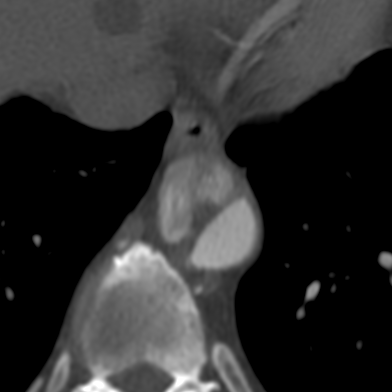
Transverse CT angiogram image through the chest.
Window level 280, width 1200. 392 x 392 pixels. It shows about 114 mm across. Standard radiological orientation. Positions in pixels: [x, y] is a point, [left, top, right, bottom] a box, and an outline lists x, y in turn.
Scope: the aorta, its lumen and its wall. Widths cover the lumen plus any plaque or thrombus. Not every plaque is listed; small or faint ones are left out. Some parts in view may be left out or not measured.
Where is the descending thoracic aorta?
[161, 159, 254, 268].
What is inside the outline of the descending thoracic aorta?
True lumen: outline [240, 198, 249, 205, 254, 217, 254, 240, 249, 252, 239, 262, 219, 268, 191, 264, 200, 235], on the left posterior side. False lumen: [198, 176], along the right anterior wall, near 220 HU. Non-calcified wall material: outline [192, 191, 212, 201, 224, 199, 227, 205, 199, 235, 188, 260, 169, 244, 186, 231, 185, 212], on the right posterior side, near 40 HU.
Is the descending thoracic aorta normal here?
Dissection.
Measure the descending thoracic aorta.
Short axis about 26 mm (oblique cut).